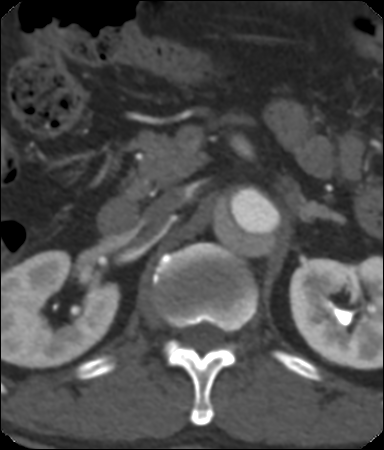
CT angiography of the aorta, axial slice.
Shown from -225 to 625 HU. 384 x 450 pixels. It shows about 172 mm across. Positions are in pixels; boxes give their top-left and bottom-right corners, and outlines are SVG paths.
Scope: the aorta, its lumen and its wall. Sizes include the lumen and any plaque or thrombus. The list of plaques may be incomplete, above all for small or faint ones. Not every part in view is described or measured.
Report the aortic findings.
Aorta x1=216 y1=186 x2=285 y2=255: dissected, with a true and a false lumen, measuring 32 by 31 mm. True lumen: outline M247 188L261 192L276 208L279 223L271 231L253 234L237 224L230 208L231 197L240 189Z, on the anterior side. False lumen: (x=240, y=244), along the right posterior wall, about 170 HU. Non-calcified wall material: (x=229, y=215), on the right side; outline M261 188L271 191L281 201L285 211V230L269 240H262L259 235L270 233L281 222V217L279 207L265 196Z, on the left side.